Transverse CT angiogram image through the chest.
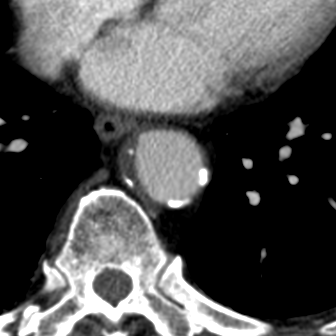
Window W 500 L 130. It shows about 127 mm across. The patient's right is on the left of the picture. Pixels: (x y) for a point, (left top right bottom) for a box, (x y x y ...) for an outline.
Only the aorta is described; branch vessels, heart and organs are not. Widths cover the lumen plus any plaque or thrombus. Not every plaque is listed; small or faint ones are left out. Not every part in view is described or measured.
FINDINGS
Descending aorta (120 131 208 207): mildly dilated, 34 x 28 mm. Contrast-filled lumen: (167 164). Non-calcified wall material: outline (133 135 137 135 137 141 128 146 128 153 133 156 135 176 146 187 149 200 143 198 120 167 124 142), on the right side. Wall calcification: (129 182), along the right posterior wall; (174 204), on the posterior side; (203 174), on the left side.
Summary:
Mild dilatation of the descending aorta. Calcified and non-calcified wall material.